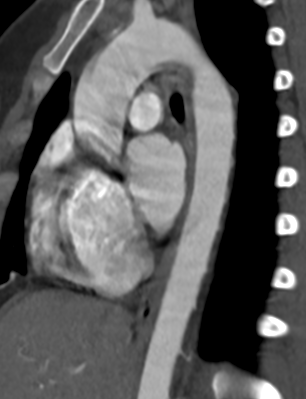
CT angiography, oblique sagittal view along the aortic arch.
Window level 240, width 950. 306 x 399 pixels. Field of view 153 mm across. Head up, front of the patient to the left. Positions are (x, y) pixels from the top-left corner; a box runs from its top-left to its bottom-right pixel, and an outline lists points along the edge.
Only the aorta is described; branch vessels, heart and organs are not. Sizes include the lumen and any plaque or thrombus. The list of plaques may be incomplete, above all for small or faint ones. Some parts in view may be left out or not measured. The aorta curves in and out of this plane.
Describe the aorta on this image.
Aorta from the ascending part to the diaphragm outline (133, 5) (150, 5) (156, 17) (188, 32) (225, 85) (232, 113) (223, 202) (166, 398) (138, 394) (193, 195) (193, 68) (159, 62) (138, 84) (124, 118) (107, 121) (121, 131) (120, 152) (101, 154) (73, 125) (81, 77) (114, 40) (115, 30) (127, 28): normal, up to about 26 mm wide on this picture.